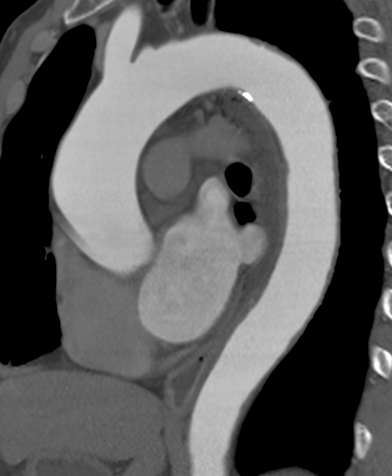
Oblique sagittal (candy-cane) CT angiography reformat of the thoracic aorta.
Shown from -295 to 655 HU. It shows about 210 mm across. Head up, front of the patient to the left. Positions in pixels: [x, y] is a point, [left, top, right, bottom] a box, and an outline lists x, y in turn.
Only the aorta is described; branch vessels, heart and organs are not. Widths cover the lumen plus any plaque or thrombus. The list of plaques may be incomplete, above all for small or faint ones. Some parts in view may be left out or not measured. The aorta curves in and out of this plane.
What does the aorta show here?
Aorta from the ascending part to the descending thoracic part [53, 35, 335, 475]: mild dilatation in the ascending part and in the arch, up to about 43 mm wide on this picture. Wall calcification: [247, 96].